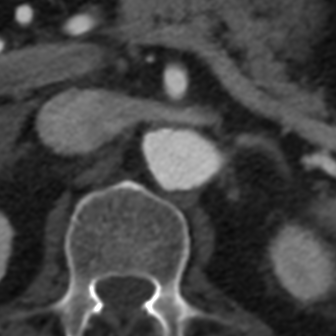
Transverse CT angiography image through the abdomen.
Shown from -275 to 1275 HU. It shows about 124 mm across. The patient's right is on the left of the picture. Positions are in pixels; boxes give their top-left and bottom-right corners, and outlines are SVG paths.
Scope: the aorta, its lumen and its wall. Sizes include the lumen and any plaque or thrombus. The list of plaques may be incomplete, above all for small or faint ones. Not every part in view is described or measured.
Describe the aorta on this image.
Abdominal aorta x1=142 y1=128 x2=210 y2=190: no aneurysm, dissection or stenosis, diameter about 25 mm. Patent lumen: about 790 HU.